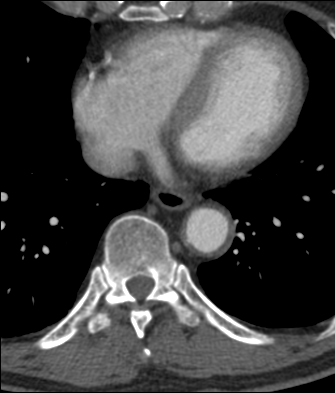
Transverse CT angiogram image through the chest.
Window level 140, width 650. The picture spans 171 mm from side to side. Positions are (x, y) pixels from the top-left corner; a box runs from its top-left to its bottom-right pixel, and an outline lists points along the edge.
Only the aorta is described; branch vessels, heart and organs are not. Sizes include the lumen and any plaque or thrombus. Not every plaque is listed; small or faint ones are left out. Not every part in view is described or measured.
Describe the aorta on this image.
Descending aorta (179, 203)-(233, 256): not aneurysmal, dissected or narrowed, 28 x 27 mm. Patent lumen: outline (201, 208) (219, 212) (227, 222) (227, 232) (223, 241) (208, 252) (201, 251) (187, 240) (187, 222) (193, 212), about 270 HU. Non-calcified wall material: (220, 249), nearly circumferential.